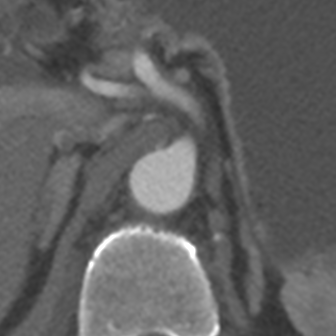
Axial CT angiogram image of the aorta.
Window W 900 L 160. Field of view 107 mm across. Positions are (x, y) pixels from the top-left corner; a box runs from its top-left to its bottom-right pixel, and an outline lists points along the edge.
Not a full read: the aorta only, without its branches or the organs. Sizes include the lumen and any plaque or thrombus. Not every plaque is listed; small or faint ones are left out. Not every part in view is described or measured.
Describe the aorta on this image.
Aorta: (130, 147)-(194, 211)
- finding: unremarkable
- size: measuring 23 by 19 mm
- patent lumen: about 320 HU